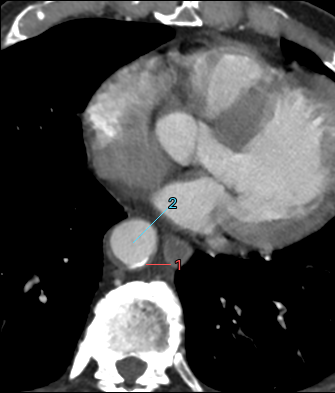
Transverse CT angiography image through the chest.
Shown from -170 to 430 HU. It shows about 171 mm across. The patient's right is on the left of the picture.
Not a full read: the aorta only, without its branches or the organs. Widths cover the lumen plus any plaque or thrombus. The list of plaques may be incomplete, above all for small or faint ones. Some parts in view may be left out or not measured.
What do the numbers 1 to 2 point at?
1. Calcified plaque in the descending aorta.
2. Lumen of the descending aorta.
No aneurysm, dissection or stenosis here. Atherosclerosis, with calcified plaque and non-calcified plaque or thrombus.